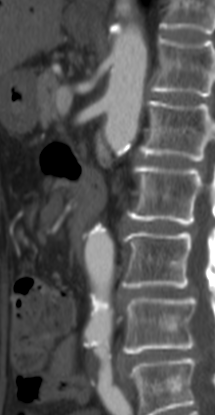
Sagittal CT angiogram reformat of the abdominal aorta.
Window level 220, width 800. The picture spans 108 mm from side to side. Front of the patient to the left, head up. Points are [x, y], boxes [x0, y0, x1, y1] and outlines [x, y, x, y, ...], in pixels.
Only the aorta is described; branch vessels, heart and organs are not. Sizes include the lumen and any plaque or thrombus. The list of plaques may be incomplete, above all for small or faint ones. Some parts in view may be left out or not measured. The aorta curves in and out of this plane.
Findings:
Aorta from the descending thoracic part to the abdominal part [100, 0, 149, 148]: single lumen, without aneurysm or stenosis, only partly in this plane. Patent lumen: outline [127, 26, 136, 26, 146, 49, 146, 67, 142, 74, 144, 76, 142, 102, 133, 139, 127, 140, 122, 145, 111, 145, 105, 135, 108, 116, 104, 111, 109, 79, 115, 67, 108, 56, 112, 52, 116, 36, 121, 36, 123, 34, 121, 30]. Non-calcified wall material: [111, 40]; [128, 19]. Wall calcification: [114, 28]; [127, 147].
Abdominal aorta [81, 224, 117, 363]: no aneurysm, dissection or stenosis, up to about 14 mm wide on this picture. Patent lumen: outline [88, 234, 107, 235, 112, 241, 114, 254, 107, 301, 97, 300, 96, 294, 92, 292, 95, 287, 85, 262, 85, 244]; outline [100, 311, 111, 312, 108, 355, 95, 353, 94, 350, 99, 347, 99, 342, 85, 337, 85, 329, 90, 320]. Non-calcified wall material: [91, 357], near 50 HU. Wall calcification: [94, 343]; [95, 303]; [97, 228].
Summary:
No aneurysm, dissection or stenosis here. Atherosclerosis, with calcified and non-calcified wall material.